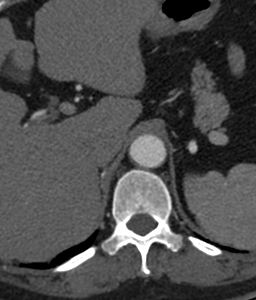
Transverse CT angiography image through the aorta.
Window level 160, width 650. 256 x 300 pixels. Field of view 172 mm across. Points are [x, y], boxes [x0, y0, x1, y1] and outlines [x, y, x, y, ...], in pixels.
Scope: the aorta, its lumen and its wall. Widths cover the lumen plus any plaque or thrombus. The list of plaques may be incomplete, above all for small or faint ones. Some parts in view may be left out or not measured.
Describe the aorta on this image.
Aorta: [130, 135, 165, 166]
- finding: not aneurysmal, dissected or narrowed
- size: 24 x 21 mm
- lumen: near 260 HU